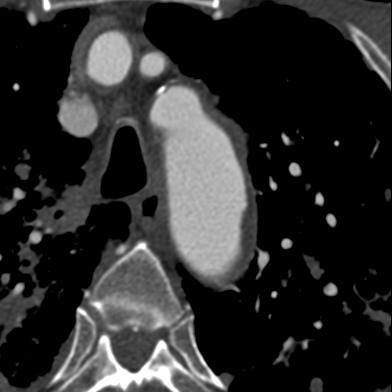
Transverse CT angiography image through the upper chest.
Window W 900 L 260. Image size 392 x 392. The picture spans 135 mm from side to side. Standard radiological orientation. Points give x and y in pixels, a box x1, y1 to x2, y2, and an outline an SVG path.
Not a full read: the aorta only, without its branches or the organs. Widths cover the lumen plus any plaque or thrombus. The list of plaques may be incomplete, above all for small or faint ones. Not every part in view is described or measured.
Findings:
Aortic arch x1=150 y1=86 x2=245 y2=276: single lumen, without aneurysm or stenosis, cut lengthwise, about 26 mm wide. Wall calcification: (x=161, y=89).
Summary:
No aneurysm, dissection or stenosis here. Calcified plaque.